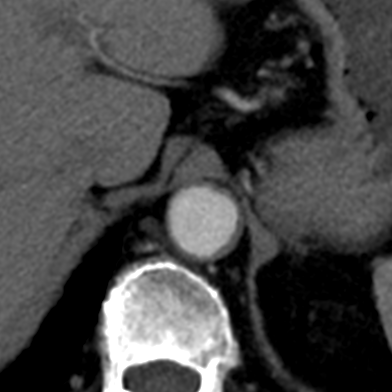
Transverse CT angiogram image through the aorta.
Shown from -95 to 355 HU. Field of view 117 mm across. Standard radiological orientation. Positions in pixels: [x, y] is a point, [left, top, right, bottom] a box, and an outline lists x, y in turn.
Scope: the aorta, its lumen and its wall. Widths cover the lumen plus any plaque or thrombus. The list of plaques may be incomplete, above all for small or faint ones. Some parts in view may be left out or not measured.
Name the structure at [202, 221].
Contrast-filled lumen of the aorta.
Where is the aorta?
[163, 177, 245, 264].
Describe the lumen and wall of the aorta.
Contrast-filled lumen: outline [193, 188, 224, 197, 236, 212, 234, 229, 225, 243, 209, 254, 186, 250, 172, 230, 176, 200]. Non-calcified plaque or thrombus: [169, 238], nearly circumferential.
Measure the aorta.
Measuring 26 by 25 mm.
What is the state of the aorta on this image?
No aneurysm, dissection or stenosis.